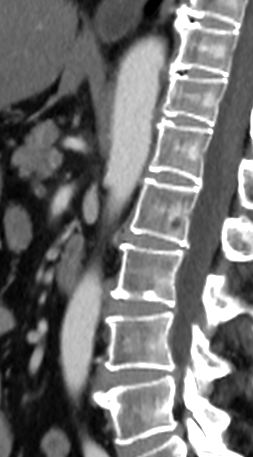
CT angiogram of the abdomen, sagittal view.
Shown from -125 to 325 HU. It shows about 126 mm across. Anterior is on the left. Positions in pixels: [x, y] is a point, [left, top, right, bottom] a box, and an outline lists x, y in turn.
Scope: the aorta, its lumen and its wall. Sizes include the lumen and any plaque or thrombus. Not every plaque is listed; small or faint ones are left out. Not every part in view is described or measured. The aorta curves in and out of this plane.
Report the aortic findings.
Aorta from the diaphragm to the abdominal part: [107, 38, 165, 211]
- finding: not aneurysmal, dissected or narrowed
- size: greatest width here about 22 mm
- non-calcified plaque or thrombus: [162, 77], about 50 HU
Abdominal aorta: [62, 273, 101, 392]
- finding: not aneurysmal, dissected or narrowed
- size: up to about 16 mm wide on this picture